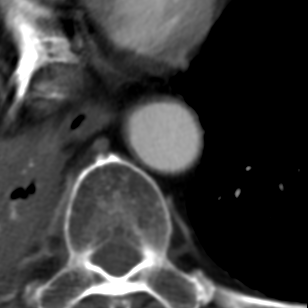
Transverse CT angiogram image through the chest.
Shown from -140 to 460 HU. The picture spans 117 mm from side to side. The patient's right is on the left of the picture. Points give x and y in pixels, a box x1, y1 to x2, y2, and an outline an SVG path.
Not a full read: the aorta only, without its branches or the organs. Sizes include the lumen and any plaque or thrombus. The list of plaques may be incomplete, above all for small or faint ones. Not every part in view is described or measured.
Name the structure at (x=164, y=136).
Contrast-filled lumen of the descending thoracic aorta.
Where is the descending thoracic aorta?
x1=127 y1=97 x2=202 y2=170.
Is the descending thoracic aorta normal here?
Not aneurysmal, dissected or narrowed.
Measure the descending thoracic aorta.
About 28 mm across.
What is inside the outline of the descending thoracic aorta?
Contrast-filled lumen: near 240 HU. Non-calcified wall material: (x=158, y=100), on the anterior side.